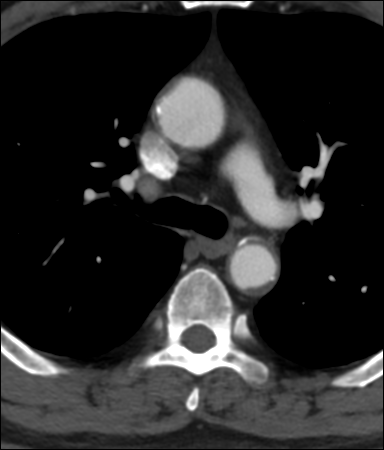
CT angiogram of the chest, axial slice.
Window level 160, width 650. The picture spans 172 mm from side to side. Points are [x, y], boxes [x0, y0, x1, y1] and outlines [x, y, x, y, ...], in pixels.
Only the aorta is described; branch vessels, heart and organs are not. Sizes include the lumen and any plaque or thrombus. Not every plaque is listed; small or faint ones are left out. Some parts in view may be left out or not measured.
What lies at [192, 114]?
Contrast-filled lumen of the ascending aorta.
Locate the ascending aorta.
[150, 77, 222, 146].
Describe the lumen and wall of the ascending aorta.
Contrast-filled lumen: near 280 HU. Non-calcified wall material: [170, 84], on the right anterior side, about 40 HU. Calcified plaque: [159, 110], on the right side.
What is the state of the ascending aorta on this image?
Not aneurysmal, dissected or narrowed.
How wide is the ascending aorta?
Diameter about 32 mm.
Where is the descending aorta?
[227, 237, 281, 294].
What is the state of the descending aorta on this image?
No aneurysm, dissection or stenosis.
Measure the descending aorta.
Measuring 25 by 24 mm.
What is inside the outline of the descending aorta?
Contrast-filled lumen: outline [244, 244, 263, 246, 275, 263, 275, 272, 270, 279, 255, 287, 241, 288, 231, 275, 231, 258, 238, 246]. Non-calcified wall material: [258, 290], along the posterior wall; [276, 256], on the left side.